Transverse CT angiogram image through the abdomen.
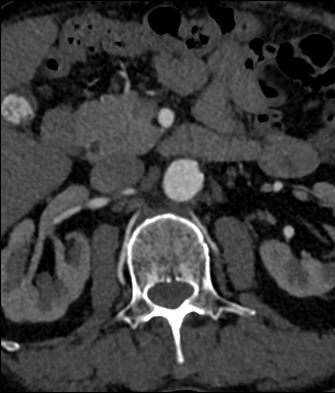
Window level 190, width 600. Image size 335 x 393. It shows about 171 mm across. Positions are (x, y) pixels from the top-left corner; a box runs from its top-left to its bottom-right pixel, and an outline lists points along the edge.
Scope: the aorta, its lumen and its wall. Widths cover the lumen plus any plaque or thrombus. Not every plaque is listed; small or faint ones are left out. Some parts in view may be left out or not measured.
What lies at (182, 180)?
Contrast-filled lumen of the abdominal aorta.
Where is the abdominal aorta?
(164, 160)-(203, 201).
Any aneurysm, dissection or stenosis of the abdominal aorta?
Single lumen, without aneurysm or stenosis.
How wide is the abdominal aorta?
About 21 mm across.
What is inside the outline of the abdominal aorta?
Contrast-filled lumen: about 280 HU.